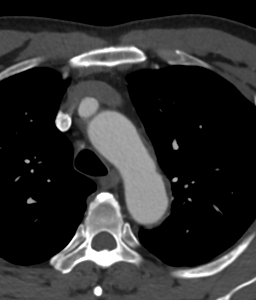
Axial CT angiogram image of the upper chest.
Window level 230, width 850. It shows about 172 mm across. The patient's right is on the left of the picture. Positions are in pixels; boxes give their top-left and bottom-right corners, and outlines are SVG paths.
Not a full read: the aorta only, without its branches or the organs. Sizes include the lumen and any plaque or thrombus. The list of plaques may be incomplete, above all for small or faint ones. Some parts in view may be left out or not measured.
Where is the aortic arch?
Outline M84 98L95 99L103 111L121 114L152 146L155 162L161 174L167 179L172 194L168 211L162 218L151 223H141L130 213L126 202L124 180L119 170L94 146L88 134V121L79 114V105Z.
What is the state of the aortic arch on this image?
Not aneurysmal, dissected or narrowed.
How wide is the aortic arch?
Seen along its length, about 30 mm in width.
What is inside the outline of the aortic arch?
Contrast-filled lumen: near 330 HU. Non-calcified plaque or thrombus: outline M143 139L152 146L155 157L154 161L144 146L142 142Z; (x=158, y=170); (x=168, y=187).